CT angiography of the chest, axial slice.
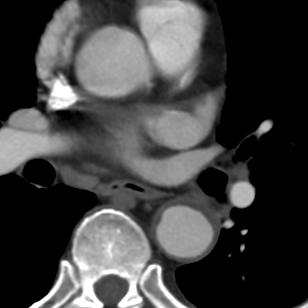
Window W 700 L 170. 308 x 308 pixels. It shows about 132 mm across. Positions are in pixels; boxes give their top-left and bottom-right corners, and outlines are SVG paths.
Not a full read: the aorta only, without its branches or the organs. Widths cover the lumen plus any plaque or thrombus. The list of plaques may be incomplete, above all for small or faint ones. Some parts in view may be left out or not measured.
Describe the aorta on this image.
Proximal ascending aorta: outline M108 27L132 33L153 63L155 79L144 92H132L121 100H108L88 90L79 78L81 52L101 30Z
- finding: not aneurysmal, dissected or narrowed
- size: 33 x 30 mm
Descending thoracic aorta: outline M179 190L203 191L217 202L224 215L222 239L217 247L203 258H175L160 246L154 234V215L157 208L167 196Z
- finding: no aneurysm, dissection or stenosis
- size: about 30 mm across
- contrast-filled lumen: (x=184, y=232), on the right posterior side, near 250 HU
- non-calcified plaque or thrombus: (x=204, y=205), along the left anterior wall